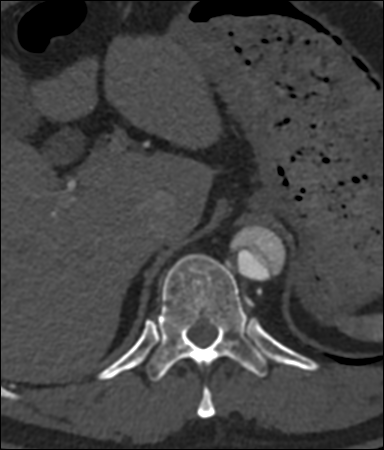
Transverse CT angiography image through the aorta.
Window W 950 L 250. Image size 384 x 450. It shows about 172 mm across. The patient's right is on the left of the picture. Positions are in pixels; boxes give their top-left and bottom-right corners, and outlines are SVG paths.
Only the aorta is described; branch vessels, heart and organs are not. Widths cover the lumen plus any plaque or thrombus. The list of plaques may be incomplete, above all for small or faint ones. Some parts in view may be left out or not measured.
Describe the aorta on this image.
[{"segment": "aorta", "location": "outline M252 227L269 230L281 242L284 251L279 269L265 279L249 278L243 275L237 266L233 240L245 228Z", "finding": "dissection", "size": "diameter about 23 mm", "true lumen": "outline M242 249L260 255V260L269 270L267 278H249L239 271L237 255Z, on the right posterior side", "false lumen": "(x=263, y=242), along the left anterior wall, about 270 HU"}]